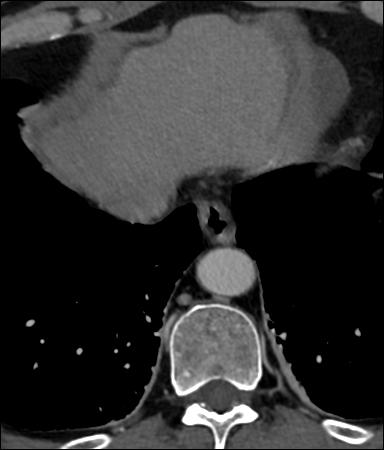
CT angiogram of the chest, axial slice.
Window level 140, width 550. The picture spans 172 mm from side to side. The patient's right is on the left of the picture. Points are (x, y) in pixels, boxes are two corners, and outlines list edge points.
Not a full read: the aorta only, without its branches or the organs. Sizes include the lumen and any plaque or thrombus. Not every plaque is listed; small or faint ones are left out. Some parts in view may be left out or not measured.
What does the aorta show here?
Descending thoracic aorta: (200, 251)-(251, 293)
- finding: single lumen, without aneurysm or stenosis
- size: measuring 24 by 19 mm